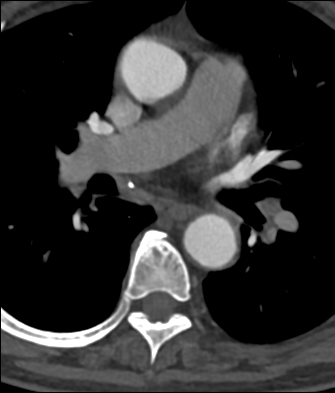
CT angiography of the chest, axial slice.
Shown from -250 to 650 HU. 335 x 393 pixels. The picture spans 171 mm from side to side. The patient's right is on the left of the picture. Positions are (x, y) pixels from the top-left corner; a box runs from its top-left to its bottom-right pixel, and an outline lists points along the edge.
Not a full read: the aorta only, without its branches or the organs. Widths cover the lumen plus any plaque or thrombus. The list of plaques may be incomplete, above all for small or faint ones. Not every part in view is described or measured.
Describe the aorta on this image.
Ascending aorta (121, 39)-(185, 101): no aneurysm, dissection or stenosis, 34 x 31 mm. Patent lumen: near 420 HU.
Descending thoracic aorta (185, 215)-(235, 266): no aneurysm, dissection or stenosis, diameter about 27 mm.